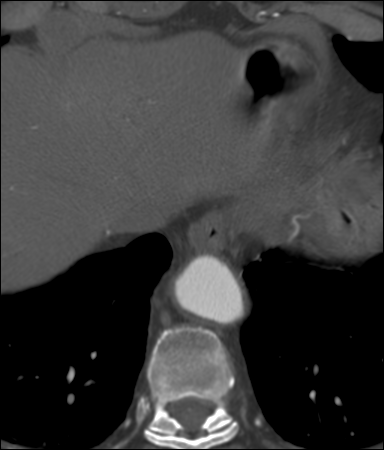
Axial CT angiogram image of the chest.
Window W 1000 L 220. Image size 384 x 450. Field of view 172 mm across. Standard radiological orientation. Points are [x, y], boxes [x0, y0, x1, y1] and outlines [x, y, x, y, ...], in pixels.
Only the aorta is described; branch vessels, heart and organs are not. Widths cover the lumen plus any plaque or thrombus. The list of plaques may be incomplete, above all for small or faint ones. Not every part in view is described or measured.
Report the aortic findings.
Descending aorta [176, 255, 242, 323]: no aneurysm, dissection or stenosis, about 26 mm wide, cut at a slant. Lumen: about 430 HU.